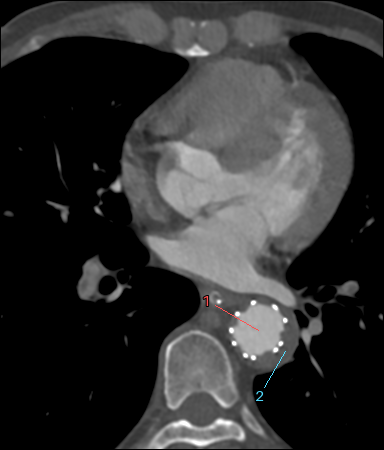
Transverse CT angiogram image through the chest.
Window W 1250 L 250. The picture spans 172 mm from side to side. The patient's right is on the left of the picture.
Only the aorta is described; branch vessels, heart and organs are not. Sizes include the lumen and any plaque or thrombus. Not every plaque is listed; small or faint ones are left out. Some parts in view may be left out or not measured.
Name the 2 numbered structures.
1. True lumen of the descending aorta.
2. False lumen of the descending aorta.
Dissection of the descending aorta.